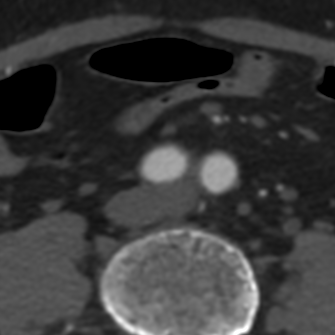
CT angiography of the lower abdomen, axial slice.
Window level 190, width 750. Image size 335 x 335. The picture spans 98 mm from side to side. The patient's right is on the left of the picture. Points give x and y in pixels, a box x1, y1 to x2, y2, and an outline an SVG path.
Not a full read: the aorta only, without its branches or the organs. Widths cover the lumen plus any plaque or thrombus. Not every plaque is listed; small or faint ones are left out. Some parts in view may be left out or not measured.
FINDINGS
Right iliac artery (x=179, y=159): no dissection or stenosis seen.
Left iliac artery x1=203 y1=157 x2=234 y2=190: not aneurysmal, dissected or narrowed, about 10 mm across.
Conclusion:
No aneurysm, dissection or stenosis here.